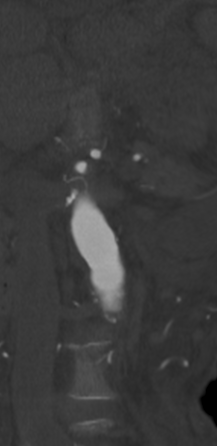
Coronal CT angiography reformat of the abdominal aorta.
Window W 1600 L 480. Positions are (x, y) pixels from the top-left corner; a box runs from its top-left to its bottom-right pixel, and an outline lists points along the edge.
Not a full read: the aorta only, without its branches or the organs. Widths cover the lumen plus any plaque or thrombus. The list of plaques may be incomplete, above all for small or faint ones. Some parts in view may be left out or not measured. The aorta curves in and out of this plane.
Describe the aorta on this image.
Abdominal aorta: outline (74, 189) (86, 192) (101, 211) (114, 236) (119, 239) (116, 242) (123, 276) (119, 289) (120, 296) (116, 298) (116, 306) (110, 309) (106, 305) (96, 304) (93, 292) (98, 290) (92, 282) (91, 269) (73, 237) (71, 217) (74, 207) (66, 205) (66, 198)
- finding: not aneurysmal, dissected or narrowed
- size: only partly in this plane